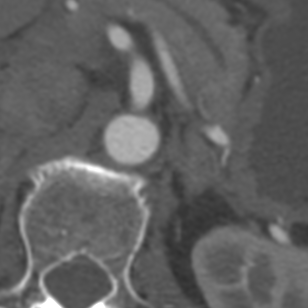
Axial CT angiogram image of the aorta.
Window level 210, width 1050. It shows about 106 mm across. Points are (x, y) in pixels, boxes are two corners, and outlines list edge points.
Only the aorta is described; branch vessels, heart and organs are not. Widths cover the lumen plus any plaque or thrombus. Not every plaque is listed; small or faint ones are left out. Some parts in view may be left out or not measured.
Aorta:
Aorta (107, 116)-(156, 162): no aneurysm, dissection or stenosis, diameter about 17 mm.
Conclusion:
No aneurysm, dissection or stenosis here.